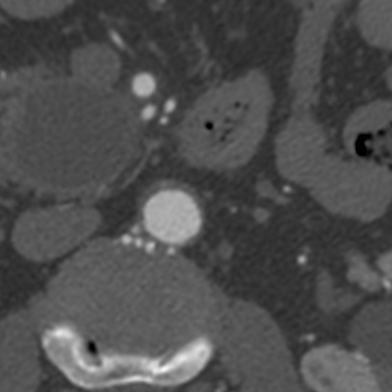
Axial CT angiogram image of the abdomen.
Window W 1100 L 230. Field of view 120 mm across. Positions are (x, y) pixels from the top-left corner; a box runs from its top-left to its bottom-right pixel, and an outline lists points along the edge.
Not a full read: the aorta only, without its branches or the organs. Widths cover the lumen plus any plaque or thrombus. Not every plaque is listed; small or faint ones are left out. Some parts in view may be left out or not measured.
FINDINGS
Abdominal aorta (139, 180)-(201, 241): not aneurysmal, dissected or narrowed, diameter about 19 mm. Contrast-filled lumen: outline (167, 192) (182, 193) (197, 212) (197, 229) (180, 241) (156, 236) (147, 227) (147, 203) (159, 193), about 410 HU. Non-calcified wall material: (168, 186), along the anterior wall, about 70 HU.
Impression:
No aneurysm, dissection or stenosis here. Atherosclerosis, with non-calcified plaque or thrombus.